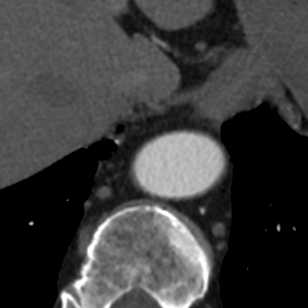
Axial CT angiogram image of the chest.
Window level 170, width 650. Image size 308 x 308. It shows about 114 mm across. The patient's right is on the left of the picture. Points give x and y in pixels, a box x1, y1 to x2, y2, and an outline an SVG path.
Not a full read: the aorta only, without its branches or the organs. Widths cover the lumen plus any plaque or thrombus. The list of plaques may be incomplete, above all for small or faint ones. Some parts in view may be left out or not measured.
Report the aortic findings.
Descending aorta: x1=134 y1=133 x2=222 y2=197
- finding: single lumen, without aneurysm or stenosis
- size: short axis about 24 mm (oblique cut)